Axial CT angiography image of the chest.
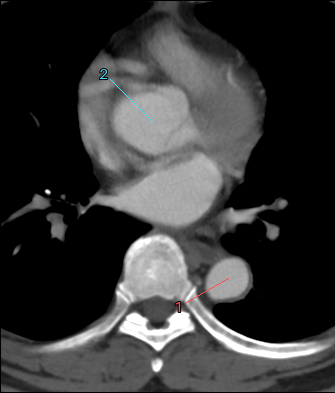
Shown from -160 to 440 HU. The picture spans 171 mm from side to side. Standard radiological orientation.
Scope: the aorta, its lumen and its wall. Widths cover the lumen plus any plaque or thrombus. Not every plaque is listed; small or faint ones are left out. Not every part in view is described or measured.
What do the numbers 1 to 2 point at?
1. Patent lumen of the descending aorta.
2. Patent lumen of the proximal ascending aorta.
Borderline calibre of the proximal ascending aorta.